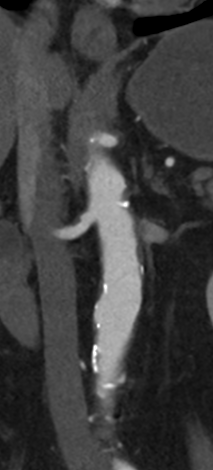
CT angiography of the abdomen, coronal view.
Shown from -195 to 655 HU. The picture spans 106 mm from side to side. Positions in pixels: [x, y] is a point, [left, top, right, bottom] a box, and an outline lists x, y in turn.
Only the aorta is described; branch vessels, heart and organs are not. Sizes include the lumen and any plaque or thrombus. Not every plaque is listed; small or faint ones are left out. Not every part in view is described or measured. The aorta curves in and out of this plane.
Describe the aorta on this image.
Abdominal aorta outline [92, 154, 106, 158, 126, 184, 121, 197, 130, 198, 127, 212, 143, 249, 134, 338, 118, 362, 124, 366, 116, 370, 118, 380, 104, 393, 93, 366, 103, 247, 98, 223, 85, 214]: not aneurysmal, dissected or narrowed, greatest width here about 20 mm. Non-calcified plaque or thrombus: outline [131, 332, 134, 333, 133, 339, 130, 341, 130, 349, 125, 352, 124, 347]; outline [137, 238, 142, 245, 142, 264, 139, 263, 136, 254]. Wall calcification: [95, 347]; [98, 325]; [105, 286]; [125, 204].